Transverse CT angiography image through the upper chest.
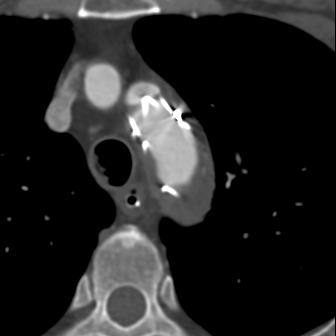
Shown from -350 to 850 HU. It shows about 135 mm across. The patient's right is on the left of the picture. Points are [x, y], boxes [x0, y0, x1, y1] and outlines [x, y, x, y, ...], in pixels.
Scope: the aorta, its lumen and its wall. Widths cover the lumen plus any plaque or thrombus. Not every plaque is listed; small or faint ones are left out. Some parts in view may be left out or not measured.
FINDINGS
Aortic arch outline [139, 81, 153, 82, 168, 101, 183, 107, 183, 114, 195, 138, 210, 158, 213, 188, 206, 210, 193, 223, 181, 223, 164, 213, 146, 185, 146, 173, 139, 159, 136, 139, 124, 124, 122, 111, 127, 88]: dissection, cut lengthwise, about 26 mm wide. True lumen: [175, 154], about 510 HU. False lumen: [191, 204], about 30 HU. Bright stent struts ring the lumen.
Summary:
Dissection of the aortic arch.